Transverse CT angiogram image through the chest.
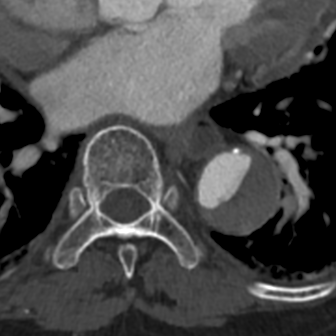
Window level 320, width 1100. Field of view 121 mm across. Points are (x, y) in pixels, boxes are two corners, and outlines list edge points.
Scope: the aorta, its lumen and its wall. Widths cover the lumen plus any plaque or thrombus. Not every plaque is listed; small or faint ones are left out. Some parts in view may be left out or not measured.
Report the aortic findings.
Descending aorta (198, 147)-(273, 230): dissection, with two lumens, diameter about 29 mm. True lumen: outline (223, 151) (241, 151) (251, 157) (251, 162) (230, 198) (215, 208) (206, 208) (198, 202) (198, 181) (203, 169) (208, 169) (209, 162), on the right anterior side. False lumen: (251, 204), on the left posterior side, near 100 HU. Wall calcification: (236, 150), along the anterior wall.